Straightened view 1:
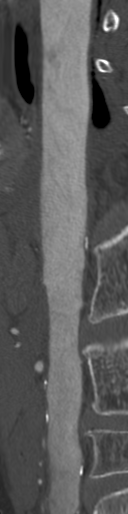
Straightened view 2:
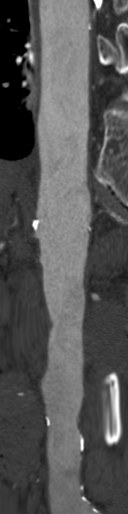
Straightened (curved planar) CT angiogram reformats of the aorta in two planes at right angles.
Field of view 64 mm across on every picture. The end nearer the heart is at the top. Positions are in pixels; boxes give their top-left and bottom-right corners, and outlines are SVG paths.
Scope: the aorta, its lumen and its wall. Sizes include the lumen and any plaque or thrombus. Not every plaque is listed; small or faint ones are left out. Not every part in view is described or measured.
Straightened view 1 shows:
Aorta from the descending thoracic part to the abdominal part x1=39 y1=0 x2=92 y2=513: single lumen, without aneurysm or stenosis, up to about 24 mm wide on this picture. Wall calcification: (x=45, y=382); (x=81, y=471); (x=86, y=244).
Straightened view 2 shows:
Aorta from the descending thoracic part to the abdominal part x1=31 y1=0 x2=104 y2=513: single lumen, without aneurysm or stenosis, greatest width here about 28 mm. Wall calcification: (x=35, y=223); (x=81, y=441); (x=83, y=498).
Summary:
No aneurysm, dissection or stenosis here. Aortic wall calcification.